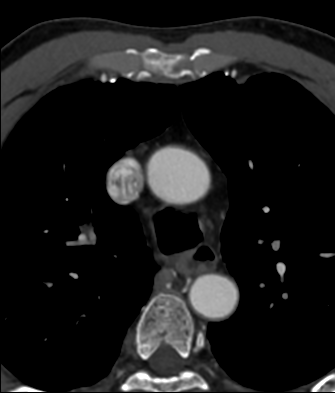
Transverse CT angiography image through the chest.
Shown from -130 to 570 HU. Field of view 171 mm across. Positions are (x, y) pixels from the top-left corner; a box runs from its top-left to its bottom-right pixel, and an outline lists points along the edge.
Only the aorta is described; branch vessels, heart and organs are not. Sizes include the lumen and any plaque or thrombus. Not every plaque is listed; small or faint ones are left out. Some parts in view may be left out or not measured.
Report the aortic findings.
Ascending aorta (149, 149)-(207, 201): no aneurysm, dissection or stenosis, 31 x 26 mm.
Descending aorta (191, 276)-(235, 316): not aneurysmal, dissected or narrowed, about 22 mm across.